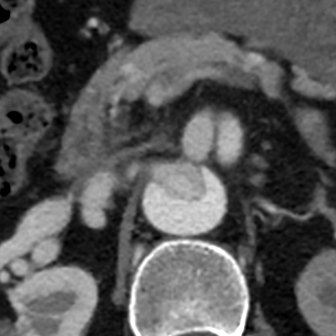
Axial CT angiogram image of the abdomen.
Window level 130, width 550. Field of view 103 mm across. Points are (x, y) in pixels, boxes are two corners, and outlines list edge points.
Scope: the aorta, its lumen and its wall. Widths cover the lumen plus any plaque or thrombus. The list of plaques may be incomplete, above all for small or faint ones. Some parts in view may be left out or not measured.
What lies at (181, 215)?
False lumen of the abdominal aorta.
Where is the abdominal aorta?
(143, 145)-(225, 234).
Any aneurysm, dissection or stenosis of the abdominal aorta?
Dissection, with two lumens.
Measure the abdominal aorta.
About 25 mm across.
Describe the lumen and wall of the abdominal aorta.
True lumen: outline (188, 164) (203, 174) (201, 191) (191, 199) (179, 199) (165, 192) (154, 169) (158, 165), on the anterior side. False lumen: outline (205, 167) (221, 183) (221, 194) (225, 196) (225, 211) (218, 223) (198, 234) (172, 234) (156, 227) (143, 207) (147, 185) (155, 181) (165, 193) (179, 200) (196, 200) (204, 187), on the posterior side, about 290 HU.